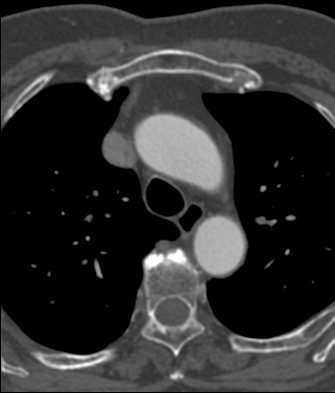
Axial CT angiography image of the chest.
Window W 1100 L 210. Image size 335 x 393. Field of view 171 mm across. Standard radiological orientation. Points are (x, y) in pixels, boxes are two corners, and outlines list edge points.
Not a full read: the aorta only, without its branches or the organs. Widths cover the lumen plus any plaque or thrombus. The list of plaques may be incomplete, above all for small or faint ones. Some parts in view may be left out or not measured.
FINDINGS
Ascending aorta (136, 115)-(220, 188): single lumen, without aneurysm or stenosis, about 29 mm wide, cut at a slant. Lumen: near 420 HU.
Descending aorta (195, 217)-(243, 273): no aneurysm, dissection or stenosis, about 25 mm wide, cut at a slant.
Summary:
No aneurysm, dissection or stenosis here.